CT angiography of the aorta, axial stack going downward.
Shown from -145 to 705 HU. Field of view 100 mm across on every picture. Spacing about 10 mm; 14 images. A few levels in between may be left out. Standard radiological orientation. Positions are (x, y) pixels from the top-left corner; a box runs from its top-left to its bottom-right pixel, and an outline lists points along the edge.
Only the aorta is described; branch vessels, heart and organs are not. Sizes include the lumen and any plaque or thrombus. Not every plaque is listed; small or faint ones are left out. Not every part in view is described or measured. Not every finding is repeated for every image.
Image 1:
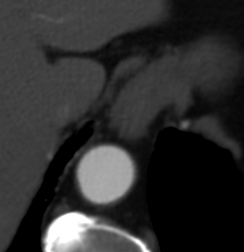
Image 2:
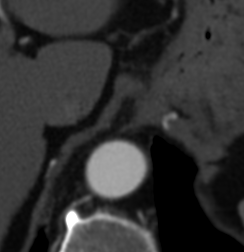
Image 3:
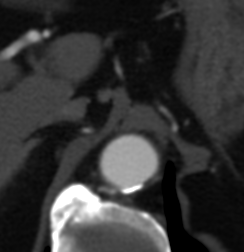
Image 1. Aorta outline (98, 146) (118, 147) (129, 156) (134, 168) (134, 177) (125, 194) (107, 205) (97, 205) (85, 200) (74, 182) (74, 172) (79, 160) (90, 149): no aneurysm, dissection or stenosis, about 25 mm across.
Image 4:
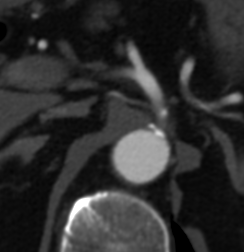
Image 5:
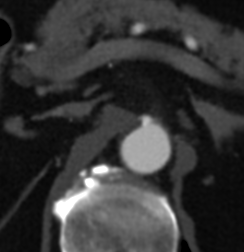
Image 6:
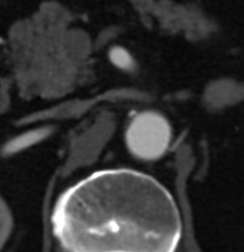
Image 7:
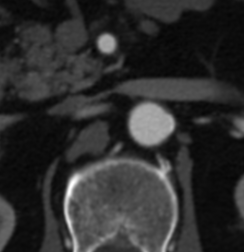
Image 7. Abdominal aorta outline (141, 103) (155, 103) (176, 118) (176, 127) (163, 140) (153, 145) (143, 145) (130, 132) (131, 112): single lumen, without aneurysm or stenosis, about 18 mm across.
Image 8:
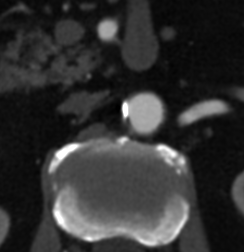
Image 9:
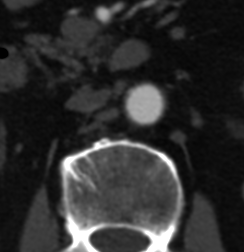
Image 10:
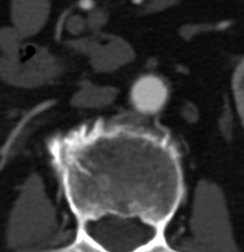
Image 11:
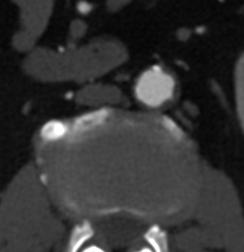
Image 11. Abdominal aorta outline (151, 64) (160, 64) (168, 69) (178, 81) (178, 97) (165, 110) (145, 109) (135, 97) (133, 84) (136, 77): not aneurysmal, dissected or narrowed, measuring 19 by 19 mm. Lumen: (155, 88). Non-calcified wall material: (170, 101), along the left posterior wall.
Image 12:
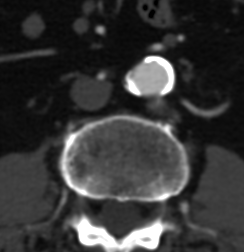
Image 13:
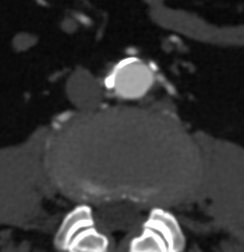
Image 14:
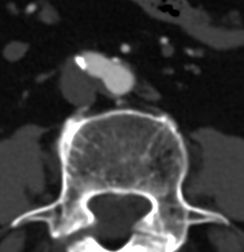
Image 14. Abdominal aorta outline (84, 49) (96, 49) (108, 57) (117, 57) (130, 72) (132, 85) (122, 94) (97, 86) (74, 66) (74, 57): no aneurysm, dissection or stenosis, short axis about 13 mm, close to where it divides. Lumen: (116, 77). Non-calcified wall material: (99, 82). Calcified plaque: (80, 61).
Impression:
No aneurysm, dissection or stenosis on these images. Atherosclerosis, with calcified plaque and non-calcified plaque or thrombus.